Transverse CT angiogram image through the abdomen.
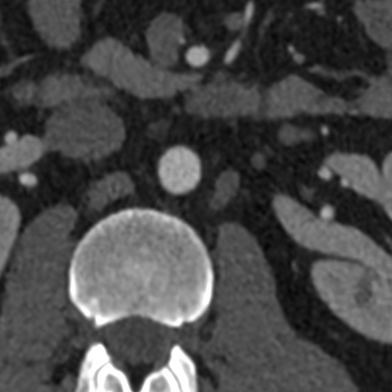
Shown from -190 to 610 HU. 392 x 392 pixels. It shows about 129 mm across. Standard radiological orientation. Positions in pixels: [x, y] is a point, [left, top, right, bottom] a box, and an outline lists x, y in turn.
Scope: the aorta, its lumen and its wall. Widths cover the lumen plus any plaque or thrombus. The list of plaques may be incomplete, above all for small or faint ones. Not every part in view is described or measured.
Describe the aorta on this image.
Abdominal aorta: [161, 147, 198, 191]
- finding: unremarkable
- size: 15 x 12 mm